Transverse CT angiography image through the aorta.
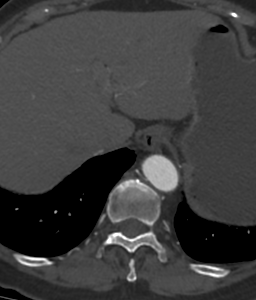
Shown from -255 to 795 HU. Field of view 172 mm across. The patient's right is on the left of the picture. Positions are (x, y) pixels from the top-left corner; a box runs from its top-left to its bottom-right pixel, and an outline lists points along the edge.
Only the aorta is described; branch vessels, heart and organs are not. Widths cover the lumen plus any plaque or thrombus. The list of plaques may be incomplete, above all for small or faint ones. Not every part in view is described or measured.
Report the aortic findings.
[{"segment": "aorta", "location": "outline (152, 155) (161, 155) (168, 159) (174, 166) (177, 172) (177, 184) (173, 189) (158, 189) (146, 178) (142, 169) (142, 164)", "finding": "single lumen, without aneurysm or stenosis", "size": "about 20 mm wide, cut at a slant", "contrast-filled lumen": "near 480 HU"}]